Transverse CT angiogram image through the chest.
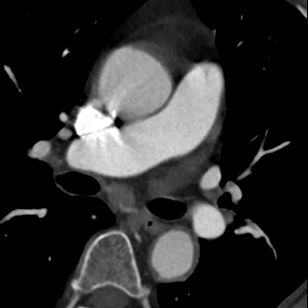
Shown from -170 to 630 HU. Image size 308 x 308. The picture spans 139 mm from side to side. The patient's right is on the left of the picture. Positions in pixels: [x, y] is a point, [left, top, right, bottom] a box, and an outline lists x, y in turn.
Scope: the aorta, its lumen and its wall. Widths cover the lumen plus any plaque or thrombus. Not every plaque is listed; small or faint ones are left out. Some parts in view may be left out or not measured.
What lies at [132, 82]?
Contrast-filled lumen of the ascending aorta.
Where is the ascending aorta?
[93, 47, 171, 117].
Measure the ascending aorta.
Diameter about 33 mm.
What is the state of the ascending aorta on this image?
Not aneurysmal, dissected or narrowed.
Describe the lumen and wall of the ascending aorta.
Contrast-filled lumen: about 350 HU.
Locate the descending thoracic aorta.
[149, 228, 198, 282].
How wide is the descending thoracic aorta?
About 24 mm across.
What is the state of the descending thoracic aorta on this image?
Single lumen, without aneurysm or stenosis.
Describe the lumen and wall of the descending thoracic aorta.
Contrast-filled lumen: [172, 255].